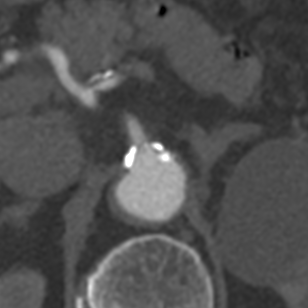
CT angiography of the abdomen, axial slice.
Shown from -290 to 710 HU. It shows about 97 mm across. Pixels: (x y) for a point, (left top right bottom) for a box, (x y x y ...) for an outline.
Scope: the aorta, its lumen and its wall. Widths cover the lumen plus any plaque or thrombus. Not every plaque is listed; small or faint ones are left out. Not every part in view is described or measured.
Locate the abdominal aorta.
(108 138 186 226).
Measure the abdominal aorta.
Measuring 28 by 24 mm.
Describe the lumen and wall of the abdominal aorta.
Contrast-filled lumen: outline (140 151 153 153 166 165 178 161 186 172 186 198 182 207 164 222 139 220 117 205 115 185 132 168). Non-calcified plaque or thrombus: (121 215), along the right posterior wall, about 50 HU. Calcified plaque: (129 158), on the anterior side.
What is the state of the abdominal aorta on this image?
Mild dilatation; no dissection or stenosis.